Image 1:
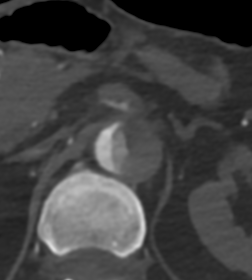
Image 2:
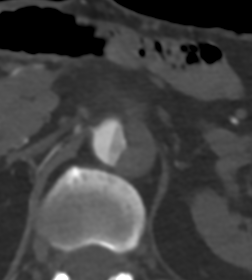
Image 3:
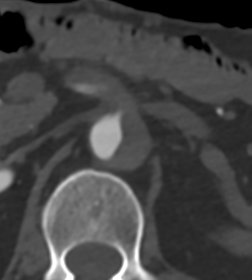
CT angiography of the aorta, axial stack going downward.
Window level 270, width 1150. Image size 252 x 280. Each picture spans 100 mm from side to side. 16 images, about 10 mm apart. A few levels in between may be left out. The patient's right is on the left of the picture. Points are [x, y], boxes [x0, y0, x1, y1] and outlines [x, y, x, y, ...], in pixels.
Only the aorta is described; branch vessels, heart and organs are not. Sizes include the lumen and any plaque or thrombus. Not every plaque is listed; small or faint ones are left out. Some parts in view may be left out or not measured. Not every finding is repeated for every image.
Image 1. Aorta outline [122, 118, 144, 121, 153, 128, 160, 142, 160, 155, 155, 166, 149, 173, 135, 180, 126, 180, 105, 169, 95, 154, 95, 142, 100, 132]: dissection, about 25 mm across. True lumen: [106, 149], along the right wall. False lumen: [141, 148], on the left side, near 60 HU.
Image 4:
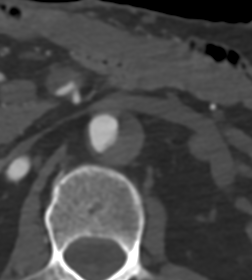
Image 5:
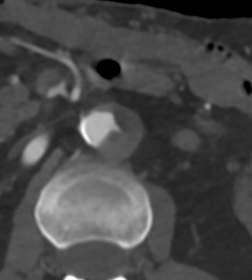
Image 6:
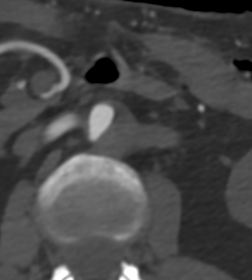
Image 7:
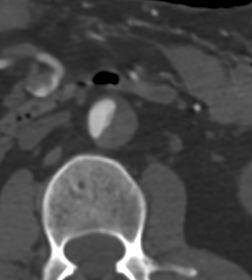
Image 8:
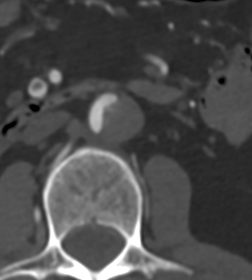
Image 4. Aorta outline [107, 113, 124, 113, 138, 125, 138, 149, 124, 161, 107, 161, 91, 145, 90, 123, 95, 116]: dissected, with a true and a false lumen, measuring 21 by 19 mm. True lumen: [103, 130], along the right wall. False lumen: [127, 141], along the left posterior wall, about 70 HU.
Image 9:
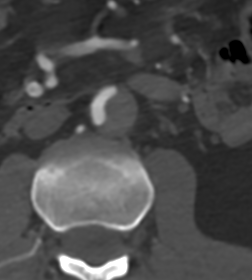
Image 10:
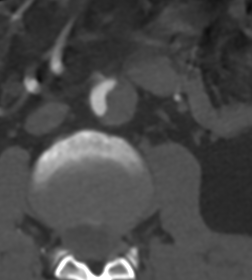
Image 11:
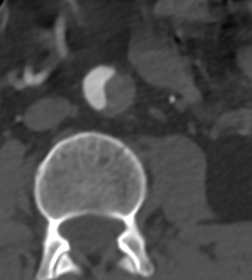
Image 11. Abdominal aorta outline [95, 67, 121, 69, 133, 80, 134, 100, 124, 112, 104, 114, 88, 102, 83, 90, 83, 79]: dissection, measuring 22 by 19 mm. True lumen: [94, 85], along the right anterior wall. False lumen: [119, 93], along the left posterior wall, about 80 HU.
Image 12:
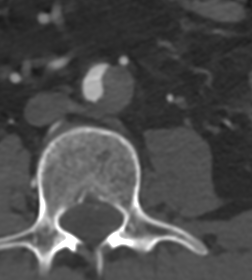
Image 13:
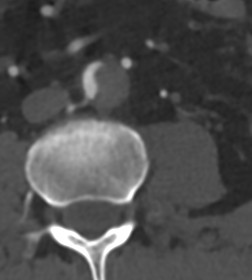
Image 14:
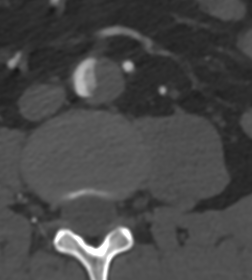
Image 12. Abdominal aorta outline [97, 64, 117, 67, 131, 81, 131, 98, 117, 112, 100, 112, 88, 102, 83, 93, 83, 79]: dissection, with two lumens, about 20 mm across. True lumen: [92, 84], along the right anterior wall. False lumen: [116, 92], along the left posterior wall, about 80 HU.
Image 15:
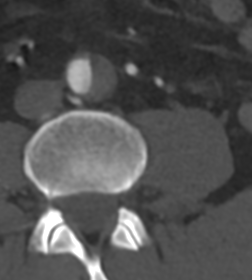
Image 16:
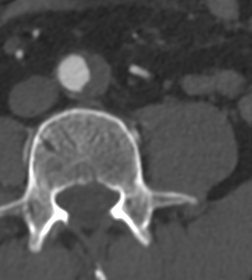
Image 15. Abdominal aorta outline [88, 54, 103, 55, 116, 71, 114, 86, 104, 97, 83, 97, 71, 88, 68, 81, 70, 64]: dissected, with a true and a false lumen, measuring 20 by 18 mm. True lumen: [79, 75], on the right side. False lumen: [103, 76], on the left side, near 70 HU.
Summary:
Dissection of the aorta, seen from images 1 to 16, widest on image 1 (short axis about 24 mm).